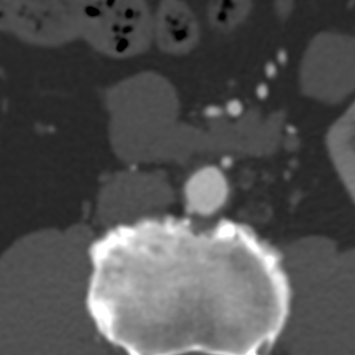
Transverse CT angiogram image through the abdomen.
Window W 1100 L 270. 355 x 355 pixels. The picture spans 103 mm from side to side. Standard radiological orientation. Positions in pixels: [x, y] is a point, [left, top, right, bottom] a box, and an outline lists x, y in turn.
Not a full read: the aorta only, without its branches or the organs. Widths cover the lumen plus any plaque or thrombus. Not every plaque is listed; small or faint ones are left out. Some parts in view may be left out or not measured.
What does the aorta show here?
Abdominal aorta outline [202, 165, 225, 170, 234, 184, 230, 207, 216, 217, 197, 215, 183, 199, 187, 175]: not aneurysmal, dissected or narrowed, 16 x 15 mm. Patent lumen: about 470 HU.